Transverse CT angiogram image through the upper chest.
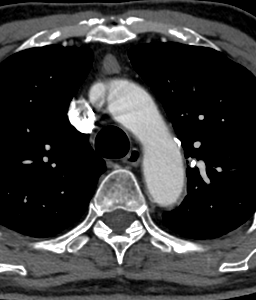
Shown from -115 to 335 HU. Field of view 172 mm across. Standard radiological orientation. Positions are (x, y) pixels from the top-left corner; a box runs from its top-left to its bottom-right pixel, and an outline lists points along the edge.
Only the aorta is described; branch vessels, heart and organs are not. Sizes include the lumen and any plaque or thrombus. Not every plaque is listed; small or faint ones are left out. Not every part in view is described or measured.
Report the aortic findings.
[{"segment": "aortic arch", "location": "outline (113, 81) (127, 81) (143, 90) (151, 99) (167, 133) (178, 141) (178, 151) (182, 168) (182, 185) (177, 197) (170, 203) (157, 202) (150, 193) (144, 174) (145, 146) (141, 140) (129, 128) (118, 121) (109, 110) (108, 96) (110, 84)", "finding": "no aneurysm, dissection or stenosis", "size": "seen along its length, about 26 mm in width", "calcified plaque": "(177, 141)"}]